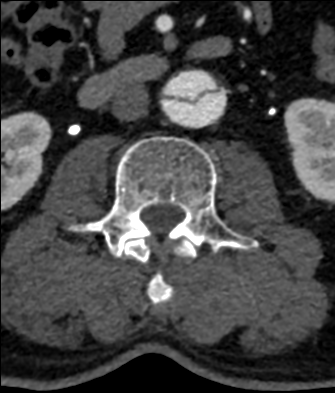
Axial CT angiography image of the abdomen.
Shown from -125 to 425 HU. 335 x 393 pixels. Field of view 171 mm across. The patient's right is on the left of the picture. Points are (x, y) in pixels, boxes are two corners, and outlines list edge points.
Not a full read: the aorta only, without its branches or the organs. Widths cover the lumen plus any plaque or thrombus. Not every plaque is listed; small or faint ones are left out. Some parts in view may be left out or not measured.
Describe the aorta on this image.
Abdominal aorta (162, 72)-(224, 126): dissection, with two lumens, about 30 mm across. True lumen: outline (182, 72) (206, 73) (215, 87) (200, 91) (193, 99) (189, 96) (169, 95) (165, 92) (166, 86), on the anterior side, near 290 HU. False lumen: outline (221, 91) (224, 93) (222, 111) (210, 122) (201, 126) (185, 125) (174, 121) (162, 105) (164, 100) (176, 100) (195, 105) (206, 94), along the posterior wall, near 290 HU.